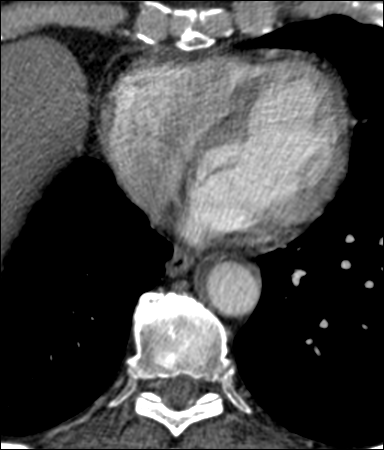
Axial CT angiogram image of the chest.
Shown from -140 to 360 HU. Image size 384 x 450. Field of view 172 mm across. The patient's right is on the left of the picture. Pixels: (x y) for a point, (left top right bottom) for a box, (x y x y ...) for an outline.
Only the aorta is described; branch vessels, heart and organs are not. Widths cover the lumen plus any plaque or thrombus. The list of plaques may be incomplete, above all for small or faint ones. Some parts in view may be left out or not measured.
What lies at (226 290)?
Patent lumen of the descending thoracic aorta.
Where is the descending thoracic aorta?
Outline (223 254 243 258 260 278 260 290 252 305 245 311 216 311 201 296 200 276 206 259).
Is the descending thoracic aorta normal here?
Not aneurysmal, dissected or narrowed.
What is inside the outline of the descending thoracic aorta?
Patent lumen: (226 290). Non-calcified wall material: (206 274), on the right side; (236 261), on the left anterior side.
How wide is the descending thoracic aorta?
About 27 mm across.